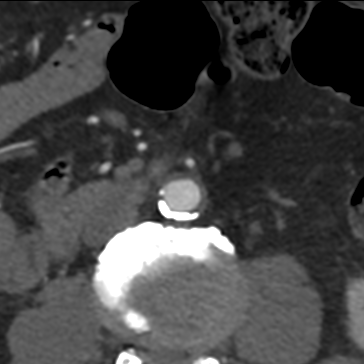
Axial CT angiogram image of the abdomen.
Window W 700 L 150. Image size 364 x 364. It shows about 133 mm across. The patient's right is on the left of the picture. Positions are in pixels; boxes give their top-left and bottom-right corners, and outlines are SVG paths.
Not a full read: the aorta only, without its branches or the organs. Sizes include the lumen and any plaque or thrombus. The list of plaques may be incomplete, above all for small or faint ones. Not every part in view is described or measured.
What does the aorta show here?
Abdominal aorta: x1=160 y1=181 x2=203 y2=220
- finding: no aneurysm, dissection or stenosis
- size: about 16 mm across
- patent lumen: outline M175 181H191L197 187L199 199L190 209L177 211L165 202V187Z
- calcified plaque: (x=162, y=192), on the right anterior side; (x=163, y=208), along the right wall